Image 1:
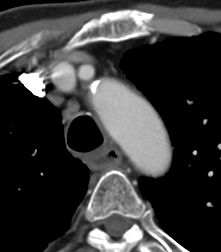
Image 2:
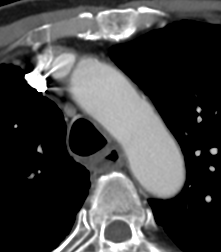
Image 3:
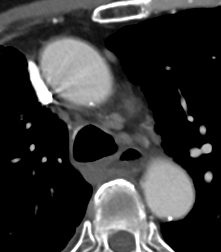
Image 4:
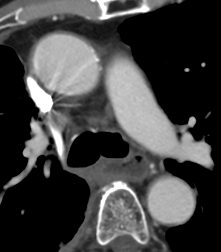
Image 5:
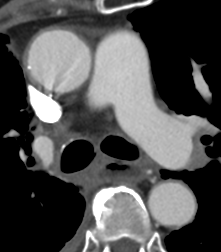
Axial CT angiogram series of the aorta from top to bottom.
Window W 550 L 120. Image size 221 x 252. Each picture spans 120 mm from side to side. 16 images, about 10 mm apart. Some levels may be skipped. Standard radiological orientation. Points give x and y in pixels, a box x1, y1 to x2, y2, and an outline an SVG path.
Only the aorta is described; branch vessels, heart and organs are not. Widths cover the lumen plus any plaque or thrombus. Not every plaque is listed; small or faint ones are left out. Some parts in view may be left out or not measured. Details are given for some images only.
Image 1. Aortic arch outline M84 64H89L93 68L94 78L113 79L151 106L161 121L169 149L167 167L160 174L147 173L138 167L105 129L91 101L90 80L79 76V68Z: not aneurysmal, dissected or narrowed, seen along its length, about 27 mm in width. Wall calcification: (x=96, y=83).
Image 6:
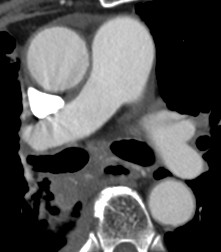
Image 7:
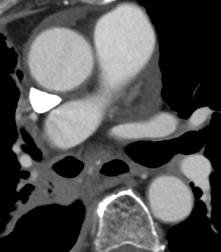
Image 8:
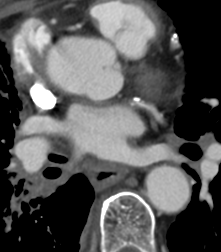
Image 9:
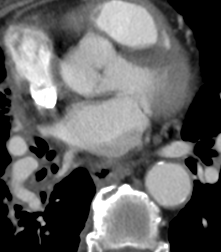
Image 9. Descending thoracic aorta outline M163 159H175L182 162L192 175V194L181 205H159L148 194L146 176L149 170Z: not aneurysmal, dissected or narrowed, about 26 mm across.
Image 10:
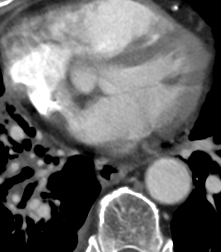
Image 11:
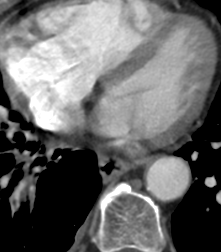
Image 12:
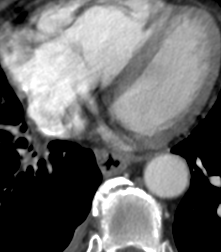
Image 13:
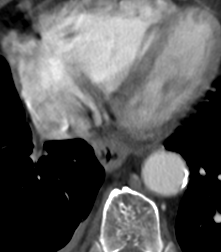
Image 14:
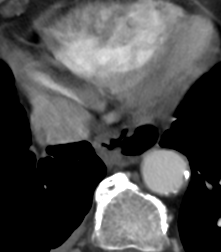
Image 10. Descending thoracic aorta outline M159 158H173L182 163L188 173L189 189L179 200L173 203H166L153 198L147 188V169Z: no aneurysm, dissection or stenosis, 25 x 24 mm.
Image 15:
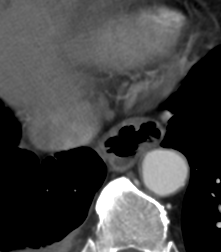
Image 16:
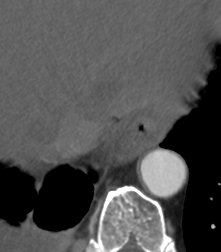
Image 16. Aorta outline M154 149L173 152L184 164V181L173 193L155 195L145 188L138 179V162L147 152Z: no aneurysm, dissection or stenosis, measuring 27 by 25 mm.
Conclusion:
Borderline calibre of the ascending aorta, seen from images 4 to 7. No dissection or stenosis on these images. Atherosclerosis, with calcified plaque.